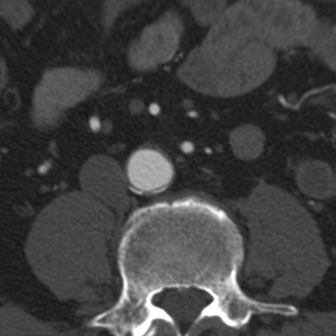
CT angiogram of the abdomen, axial slice.
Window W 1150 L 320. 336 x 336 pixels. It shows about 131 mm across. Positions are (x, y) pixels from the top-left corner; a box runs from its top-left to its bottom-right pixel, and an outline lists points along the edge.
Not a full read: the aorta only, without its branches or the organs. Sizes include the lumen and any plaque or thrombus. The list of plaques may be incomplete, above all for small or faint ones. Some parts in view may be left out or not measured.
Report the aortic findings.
Abdominal aorta: outline (139, 149) (160, 153) (170, 165) (167, 186) (156, 195) (136, 195) (128, 189) (128, 164)
- finding: no aneurysm, dissection or stenosis
- size: diameter about 18 mm